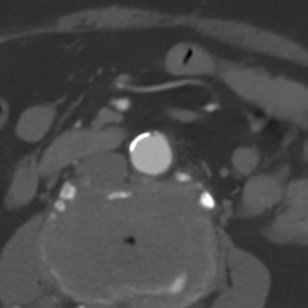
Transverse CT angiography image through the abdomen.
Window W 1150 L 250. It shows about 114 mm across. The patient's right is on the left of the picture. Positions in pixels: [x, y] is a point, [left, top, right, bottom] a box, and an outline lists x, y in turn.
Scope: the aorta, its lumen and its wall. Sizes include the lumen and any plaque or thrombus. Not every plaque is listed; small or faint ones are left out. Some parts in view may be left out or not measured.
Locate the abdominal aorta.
Outline [143, 131, 161, 131, 174, 144, 174, 162, 161, 175, 143, 175, 130, 162, 128, 144].
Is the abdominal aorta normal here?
Single lumen, without aneurysm or stenosis.
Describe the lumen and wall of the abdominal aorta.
Patent lumen: outline [152, 135, 166, 140, 172, 153, 169, 167, 157, 175, 136, 170, 130, 159, 137, 146], near 430 HU. Calcified plaque: [133, 144], along the right anterior wall.
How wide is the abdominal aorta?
About 17 mm across.